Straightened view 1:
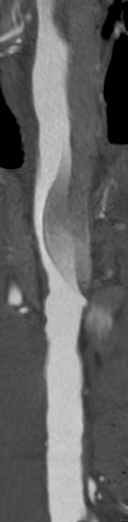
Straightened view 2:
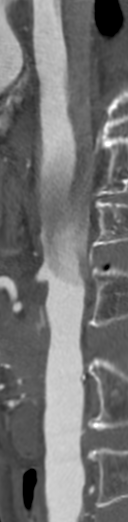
CT angiogram: the aorta straightened along its center line, two perpendicular views.
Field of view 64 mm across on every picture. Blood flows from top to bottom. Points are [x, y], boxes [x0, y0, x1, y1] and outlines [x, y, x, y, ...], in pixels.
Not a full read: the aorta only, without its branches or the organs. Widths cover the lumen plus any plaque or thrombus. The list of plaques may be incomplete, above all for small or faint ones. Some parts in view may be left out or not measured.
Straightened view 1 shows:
Aorta from the descending thoracic part to the abdominal part [32, 0, 95, 315]: dissection, up to about 28 mm wide on this picture. True lumen: [54, 161], near 500 HU. Non-calcified plaque or thrombus: [74, 26].
Abdominal aorta [45, 310, 86, 521]: not aneurysmal, dissected or narrowed, greatest width here about 18 mm.
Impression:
Dissection of the descending aorta and abdominal aorta.